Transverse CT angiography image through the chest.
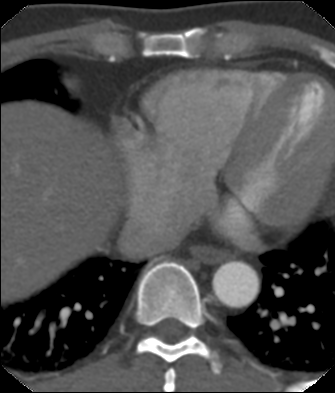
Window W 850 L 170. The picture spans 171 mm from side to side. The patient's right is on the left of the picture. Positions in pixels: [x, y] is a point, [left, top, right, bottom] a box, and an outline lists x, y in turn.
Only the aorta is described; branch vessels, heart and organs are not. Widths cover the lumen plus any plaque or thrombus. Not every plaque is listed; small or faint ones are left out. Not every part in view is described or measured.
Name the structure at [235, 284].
Contrast-filled lumen of the descending aorta.
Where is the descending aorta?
[214, 262, 257, 306].
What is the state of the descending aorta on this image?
Unremarkable.
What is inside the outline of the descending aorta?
Contrast-filled lumen: about 340 HU.
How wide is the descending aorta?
Diameter about 23 mm.